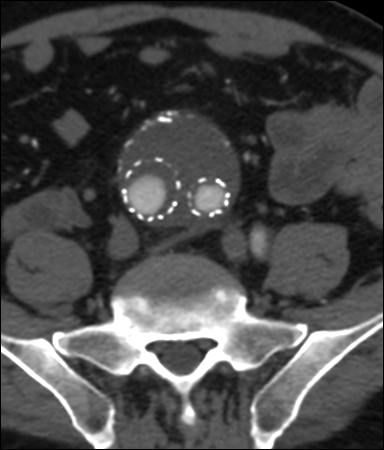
CT angiography of the abdomen, axial slice.
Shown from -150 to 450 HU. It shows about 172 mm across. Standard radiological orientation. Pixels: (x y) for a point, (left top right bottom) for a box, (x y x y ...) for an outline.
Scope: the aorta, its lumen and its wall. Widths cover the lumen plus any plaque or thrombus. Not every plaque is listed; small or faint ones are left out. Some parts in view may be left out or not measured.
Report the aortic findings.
Abdominal aorta outline (165 111 188 111 197 114 217 128 236 153 236 197 228 209 212 221 203 224 180 221 156 222 145 219 129 204 129 195 125 188 126 143 147 120): aneurysmal, 53 x 50 mm. Contrast-filled lumen: outline (147 177 162 180 168 190 168 199 155 214 137 209 131 197 131 189), on the right posterior side; outline (210 185 218 186 217 190 222 196 221 207 205 210 198 207 198 195 202 188), on the left posterior side. Non-calcified wall material: (193 149). Wall calcification: (162 119), along the right anterior wall. A stent is in place; its struts show as bright spots around the lumen.